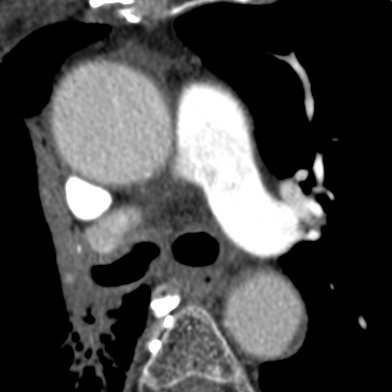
Transverse CT angiography image through the chest.
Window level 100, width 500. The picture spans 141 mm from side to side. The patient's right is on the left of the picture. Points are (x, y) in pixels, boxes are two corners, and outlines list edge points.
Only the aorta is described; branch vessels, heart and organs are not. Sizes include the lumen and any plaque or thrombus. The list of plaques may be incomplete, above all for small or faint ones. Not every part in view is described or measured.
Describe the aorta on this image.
Ascending aorta (53, 63)-(171, 182): mild dilatation, about 44 mm across. Contrast-filled lumen: near 190 HU.
Descending thoracic aorta (226, 275)-(312, 365): mild dilatation, diameter about 31 mm. Contrast-filled lumen: (263, 314), near 170 HU. Non-calcified wall material: outline (302, 301) (308, 306) (312, 318) (312, 333) (305, 349) (291, 361) (280, 365) (254, 361) (254, 355) (278, 355) (285, 348) (300, 322) (298, 316), along the left posterior wall.